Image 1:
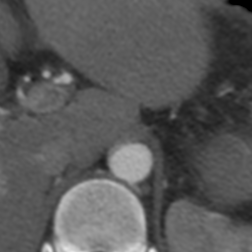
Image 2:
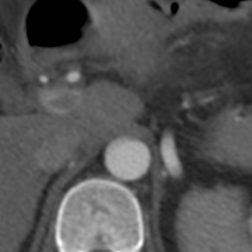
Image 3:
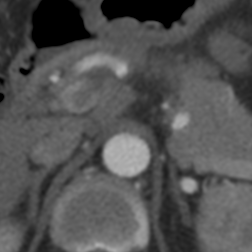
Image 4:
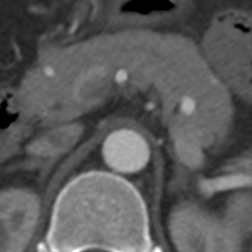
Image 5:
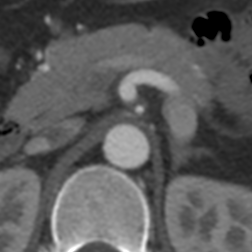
Axial CT angiogram series of the aorta from top to bottom.
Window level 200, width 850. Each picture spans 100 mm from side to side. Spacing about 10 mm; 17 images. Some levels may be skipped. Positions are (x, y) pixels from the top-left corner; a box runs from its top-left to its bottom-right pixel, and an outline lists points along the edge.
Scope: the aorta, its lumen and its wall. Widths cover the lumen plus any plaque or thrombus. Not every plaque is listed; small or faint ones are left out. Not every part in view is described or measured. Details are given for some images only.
Image 4. Aorta outline (120, 131) (131, 131) (145, 145) (145, 160) (133, 171) (113, 169) (104, 155) (107, 140): unremarkable, diameter about 17 mm.
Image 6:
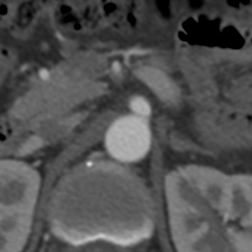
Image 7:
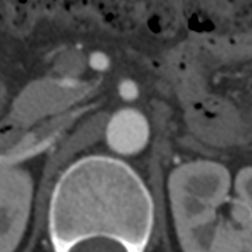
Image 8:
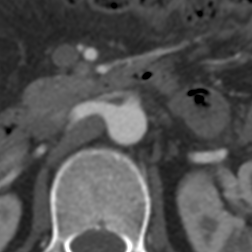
Image 8. Abdominal aorta outline (123, 101) (138, 104) (147, 118) (144, 133) (130, 142) (115, 139) (107, 129) (104, 116) (104, 109) (109, 104): unremarkable, measuring 18 by 16 mm.
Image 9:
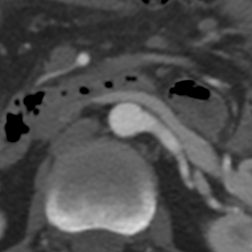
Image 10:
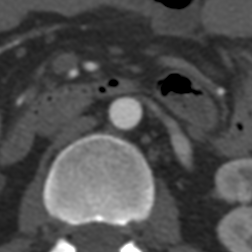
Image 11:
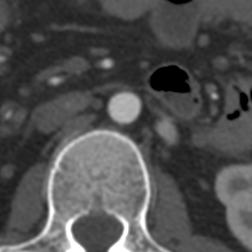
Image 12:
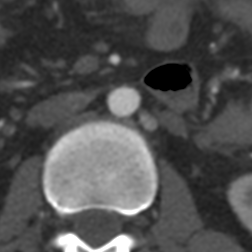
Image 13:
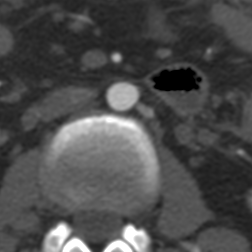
Image 13. Abdominal aorta outline (118, 84) (131, 85) (135, 89) (135, 101) (127, 108) (114, 108) (109, 101) (109, 89): unremarkable, measuring 11 by 10 mm.
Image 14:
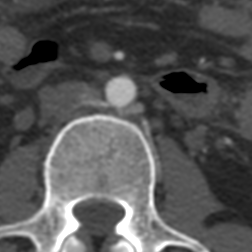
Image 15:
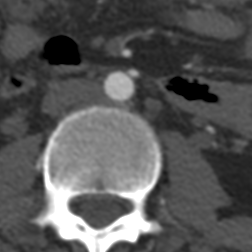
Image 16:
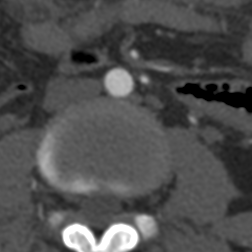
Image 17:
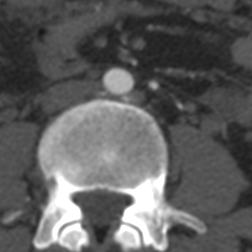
Image 16. Abdominal aorta outline (111, 70) (123, 70) (130, 77) (130, 89) (124, 95) (113, 95) (106, 86) (106, 77): normal, measuring 11 by 10 mm.
Summary:
Normal aorta on these images.